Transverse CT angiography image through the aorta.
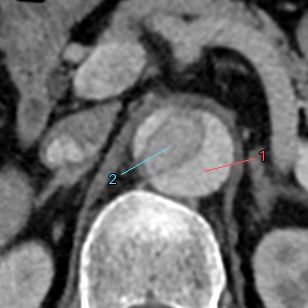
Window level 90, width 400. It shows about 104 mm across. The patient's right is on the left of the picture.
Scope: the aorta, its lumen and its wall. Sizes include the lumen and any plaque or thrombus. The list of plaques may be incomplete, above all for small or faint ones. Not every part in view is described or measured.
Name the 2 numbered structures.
1. False lumen of the aorta.
2. True lumen of the aorta.
Dissection of the aorta.